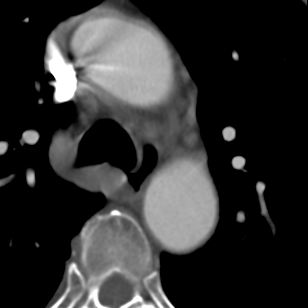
Transverse CT angiogram image through the chest.
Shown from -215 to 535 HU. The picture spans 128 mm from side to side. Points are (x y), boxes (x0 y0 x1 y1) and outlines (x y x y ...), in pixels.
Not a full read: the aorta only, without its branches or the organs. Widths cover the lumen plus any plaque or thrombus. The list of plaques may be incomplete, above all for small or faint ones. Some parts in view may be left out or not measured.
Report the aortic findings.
Ascending aorta (72 18 170 104): not aneurysmal, dissected or narrowed, about 32 mm wide, cut at a slant.
Descending aorta (144 161 214 249): no aneurysm, dissection or stenosis, short axis about 29 mm (oblique cut). Lumen: about 280 HU.